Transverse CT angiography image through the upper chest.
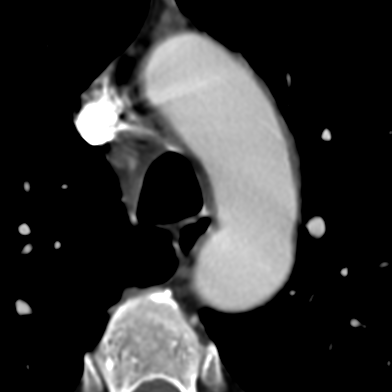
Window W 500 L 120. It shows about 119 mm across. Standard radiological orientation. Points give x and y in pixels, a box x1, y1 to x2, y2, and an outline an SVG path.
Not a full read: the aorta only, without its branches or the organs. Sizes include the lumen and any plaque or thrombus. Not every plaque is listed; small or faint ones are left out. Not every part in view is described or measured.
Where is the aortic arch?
Outline M177 33L201 35L245 66L270 91L296 143L301 201L292 225L290 269L265 300L248 309L223 311L205 302L194 287L196 258L207 231L216 221L214 188L201 159L143 93V67L148 55L161 40Z.
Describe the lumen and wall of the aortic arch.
Contrast-filled lumen: near 240 HU. Non-calcified plaque or thrombus: outline M287 131L296 143L301 168L298 189L284 137Z, about 20 HU.
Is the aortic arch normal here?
No aneurysm, dissection or stenosis.
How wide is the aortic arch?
Cut lengthwise, about 29 mm wide.